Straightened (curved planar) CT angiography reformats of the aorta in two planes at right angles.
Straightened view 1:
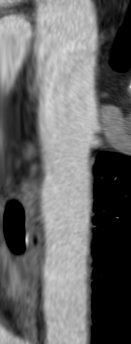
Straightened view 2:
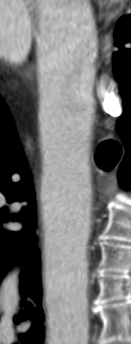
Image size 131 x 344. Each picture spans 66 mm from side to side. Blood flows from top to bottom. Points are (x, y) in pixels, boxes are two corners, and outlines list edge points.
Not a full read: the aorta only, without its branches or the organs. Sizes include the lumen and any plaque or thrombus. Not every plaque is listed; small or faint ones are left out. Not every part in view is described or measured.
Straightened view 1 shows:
Aorta from the ascending part to the descending thoracic part (35, 0)-(98, 343): no aneurysm, dissection or stenosis, greatest width here about 30 mm.
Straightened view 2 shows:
Aorta from the ascending part to the descending thoracic part (32, 0)-(97, 343): single lumen, without aneurysm or stenosis, greatest width here about 30 mm.
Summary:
No aneurysm, dissection or stenosis here.